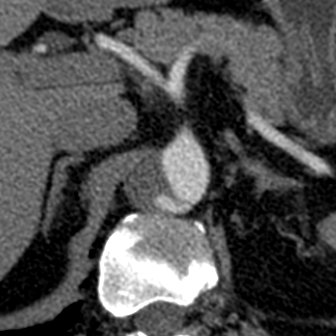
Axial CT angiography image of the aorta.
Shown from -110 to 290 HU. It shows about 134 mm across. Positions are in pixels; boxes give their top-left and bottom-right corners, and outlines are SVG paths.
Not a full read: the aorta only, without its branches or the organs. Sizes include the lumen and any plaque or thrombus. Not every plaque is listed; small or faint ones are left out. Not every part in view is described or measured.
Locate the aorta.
x1=129 y1=149 x2=208 y2=213.
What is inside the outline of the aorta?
True lumen: outline M166 149H198L202 152L208 165V181L195 203L181 200L164 176L161 157L162 151Z, along the left anterior wall. False lumen: outline M163 194L176 206L180 203L185 204L186 208L182 212L166 208L163 210L160 205H156V199Z, on the posterior side, near 170 HU. Non-calcified wall material: outline M152 152H161V171L179 199L176 203L163 193L159 195L155 205L161 207L162 213H152L141 208L129 190L132 167L141 157Z, on the right side, near 30 HU.
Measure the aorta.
34 x 26 mm.
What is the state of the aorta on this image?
Dissection, with two lumens.